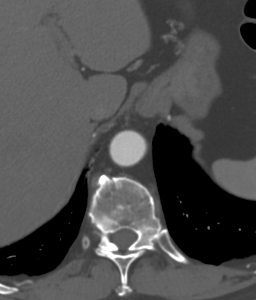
Axial CT angiography image of the aorta.
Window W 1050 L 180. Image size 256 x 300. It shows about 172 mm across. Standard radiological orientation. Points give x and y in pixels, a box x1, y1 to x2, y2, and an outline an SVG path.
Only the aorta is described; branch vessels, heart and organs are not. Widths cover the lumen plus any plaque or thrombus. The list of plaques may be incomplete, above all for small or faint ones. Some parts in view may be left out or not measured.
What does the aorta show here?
Aorta x1=110 y1=131 x2=145 y2=165: not aneurysmal, dissected or narrowed, about 24 mm across.